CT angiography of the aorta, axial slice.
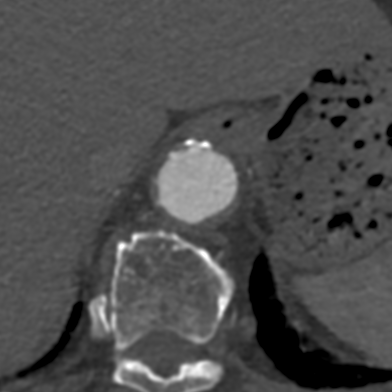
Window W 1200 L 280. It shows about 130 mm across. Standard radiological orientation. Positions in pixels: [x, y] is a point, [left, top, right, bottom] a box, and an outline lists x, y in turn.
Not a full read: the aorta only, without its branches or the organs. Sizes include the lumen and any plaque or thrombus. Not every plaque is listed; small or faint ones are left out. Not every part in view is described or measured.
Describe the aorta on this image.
[{"segment": "aorta", "location": "[155, 138, 237, 222]", "finding": "single lumen, without aneurysm or stenosis", "size": "measuring 28 by 26 mm", "calcified plaque": "[205, 144], on the anterior side"}]